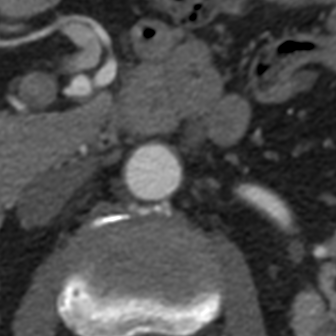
Axial CT angiogram image of the abdomen.
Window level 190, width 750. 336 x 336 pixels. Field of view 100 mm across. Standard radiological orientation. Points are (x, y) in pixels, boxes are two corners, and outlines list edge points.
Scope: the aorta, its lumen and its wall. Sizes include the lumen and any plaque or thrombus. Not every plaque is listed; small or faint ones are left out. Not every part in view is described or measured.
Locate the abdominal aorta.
(126, 145)-(179, 198).
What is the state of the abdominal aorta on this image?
No aneurysm, dissection or stenosis.
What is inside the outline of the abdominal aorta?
Lumen: near 320 HU.
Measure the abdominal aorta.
17 x 16 mm.